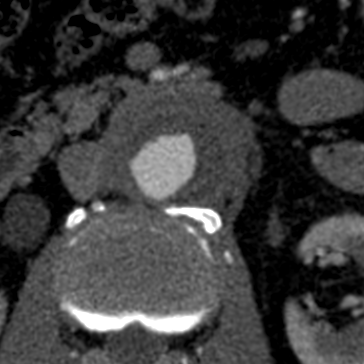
Transverse CT angiography image through the abdomen.
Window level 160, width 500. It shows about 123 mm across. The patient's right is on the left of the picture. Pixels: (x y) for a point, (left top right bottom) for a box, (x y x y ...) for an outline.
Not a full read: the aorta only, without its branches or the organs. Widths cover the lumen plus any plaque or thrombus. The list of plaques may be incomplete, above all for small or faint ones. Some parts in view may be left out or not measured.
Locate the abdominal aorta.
Outline (164 120 186 120 200 126 212 138 218 152 218 168 212 182 200 194 186 200 144 198 136 194 126 180 126 164 138 138 150 126).
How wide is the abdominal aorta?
Measuring 32 by 27 mm.
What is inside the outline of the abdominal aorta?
Contrast-filled lumen: outline (184 134 189 137 194 156 190 177 167 196 156 198 146 194 138 184 132 162 147 144 154 144 160 136), near 230 HU. Non-calcified wall material: outline (127 169 133 172 143 190 142 195 130 188 126 180), on the right posterior side; (205 161), along the left anterior wall.
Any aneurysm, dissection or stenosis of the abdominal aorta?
Aneurysmal.